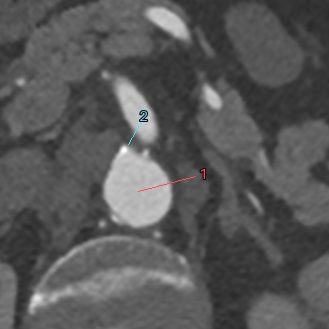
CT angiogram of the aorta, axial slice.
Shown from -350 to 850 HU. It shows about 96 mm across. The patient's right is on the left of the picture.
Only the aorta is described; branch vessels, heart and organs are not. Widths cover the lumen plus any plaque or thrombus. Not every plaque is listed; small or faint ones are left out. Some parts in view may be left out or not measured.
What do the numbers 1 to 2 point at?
1. Lumen of the aorta.
2. Wall calcification in the aorta.
No aneurysm, dissection or stenosis here. Atherosclerosis, with aortic wall calcification.